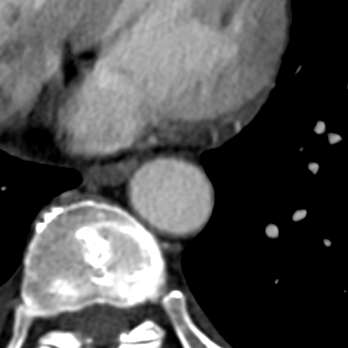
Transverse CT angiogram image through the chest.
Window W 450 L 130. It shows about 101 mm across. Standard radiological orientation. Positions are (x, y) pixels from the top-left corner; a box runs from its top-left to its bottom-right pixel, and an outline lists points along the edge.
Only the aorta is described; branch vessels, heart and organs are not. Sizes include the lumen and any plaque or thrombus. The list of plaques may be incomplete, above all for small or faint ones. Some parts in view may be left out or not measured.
Findings:
Descending aorta (132, 160)-(209, 230): single lumen, without aneurysm or stenosis, 24 x 20 mm.
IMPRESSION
No aneurysm, dissection or stenosis here.